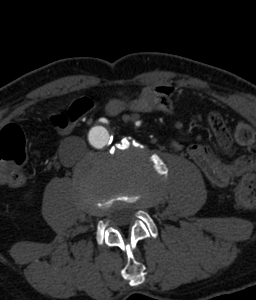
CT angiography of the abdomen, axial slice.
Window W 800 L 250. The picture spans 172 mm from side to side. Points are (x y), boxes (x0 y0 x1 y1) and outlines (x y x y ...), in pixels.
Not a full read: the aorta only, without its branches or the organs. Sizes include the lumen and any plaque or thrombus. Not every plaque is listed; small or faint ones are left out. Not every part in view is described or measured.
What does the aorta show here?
Abdominal aorta (86 124 112 150): no aneurysm, dissection or stenosis, about 18 mm across. Contrast-filled lumen: outline (95 126 105 128 108 133 106 135 108 136 106 144 100 148 93 146 88 139 89 131), near 410 HU. Calcified plaque: (110 141), along the left wall.